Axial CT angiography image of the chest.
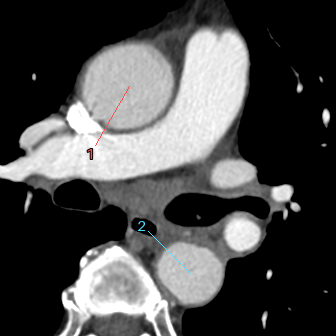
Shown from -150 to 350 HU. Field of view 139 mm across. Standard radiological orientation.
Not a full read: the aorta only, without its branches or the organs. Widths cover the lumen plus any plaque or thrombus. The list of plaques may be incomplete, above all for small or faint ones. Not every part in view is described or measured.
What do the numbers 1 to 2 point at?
1. Patent lumen of the ascending aorta.
2. Patent lumen of the descending thoracic aorta.
Borderline calibre of the ascending aorta. Atherosclerosis, with non-calcified plaque or thrombus.